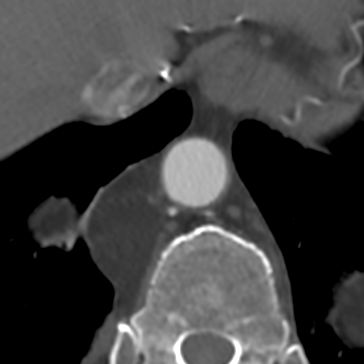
Transverse CT angiogram image through the aorta.
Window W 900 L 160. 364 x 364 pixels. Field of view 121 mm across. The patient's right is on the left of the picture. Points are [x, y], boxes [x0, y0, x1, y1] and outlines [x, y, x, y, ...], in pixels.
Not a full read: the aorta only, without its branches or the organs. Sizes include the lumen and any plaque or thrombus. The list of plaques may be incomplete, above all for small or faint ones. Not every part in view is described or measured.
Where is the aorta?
Outline [189, 139, 211, 143, 224, 160, 224, 184, 218, 194, 203, 205, 187, 205, 175, 199, 164, 182, 168, 154].
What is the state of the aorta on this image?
Single lumen, without aneurysm or stenosis.
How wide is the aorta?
22 x 20 mm.
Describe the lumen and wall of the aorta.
Patent lumen: near 340 HU.